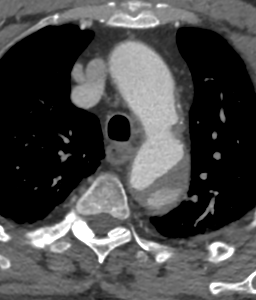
CT angiogram of the upper chest, axial slice.
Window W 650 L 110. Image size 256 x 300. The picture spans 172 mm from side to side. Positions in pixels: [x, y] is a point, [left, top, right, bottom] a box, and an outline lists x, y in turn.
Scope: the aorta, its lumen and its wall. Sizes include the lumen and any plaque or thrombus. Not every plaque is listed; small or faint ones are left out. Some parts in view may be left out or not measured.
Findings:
Aortic arch outline [127, 43, 142, 45, 162, 62, 179, 100, 178, 116, 182, 122, 186, 156, 191, 170, 185, 198, 164, 213, 137, 206, 130, 199, 127, 191, 135, 159, 148, 139, 140, 117, 129, 104, 112, 71, 113, 54, 121, 45]: partly dissected, cut lengthwise, about 38 mm wide. True lumen: outline [127, 43, 142, 45, 165, 66, 171, 80, 173, 108, 177, 118, 168, 127, 168, 131, 177, 141, 175, 144, 181, 146, 182, 151, 181, 157, 174, 164, 141, 188, 133, 186, 131, 176, 135, 159, 149, 137, 141, 118, 129, 104, 112, 70, 113, 54, 121, 45]. False lumen: outline [162, 190, 164, 192, 174, 192, 176, 195, 175, 199, 160, 204, 158, 207, 148, 204, 148, 199, 153, 198, 153, 194], near 170 HU. Non-calcified plaque or thrombus: [176, 101]; [176, 132]; [176, 178].
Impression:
Dissection in part of the aortic arch.